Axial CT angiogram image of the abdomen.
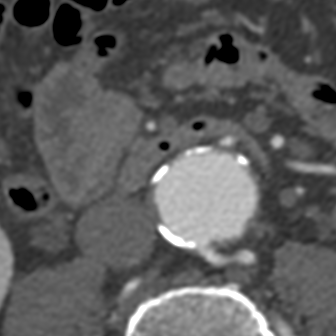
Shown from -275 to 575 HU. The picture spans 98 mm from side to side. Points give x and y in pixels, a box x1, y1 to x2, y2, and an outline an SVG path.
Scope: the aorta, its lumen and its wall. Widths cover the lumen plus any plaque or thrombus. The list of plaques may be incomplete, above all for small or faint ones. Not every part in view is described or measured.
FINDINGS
Abdominal aorta x1=146 y1=145 x2=257 y2=254: aneurysmal, diameter about 32 mm. Non-calcified wall material: (x=151, y=207), on the right side. Calcified plaque: (x=161, y=172), on the right anterior side; (x=177, y=241), on the right posterior side; (x=200, y=150), on the anterior side; (x=242, y=160), along the left anterior wall.
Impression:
Aneurysm of the abdominal aorta. Calcified and non-calcified wall material.